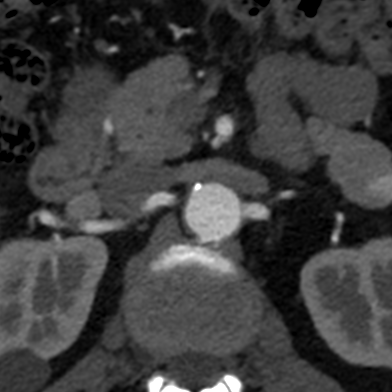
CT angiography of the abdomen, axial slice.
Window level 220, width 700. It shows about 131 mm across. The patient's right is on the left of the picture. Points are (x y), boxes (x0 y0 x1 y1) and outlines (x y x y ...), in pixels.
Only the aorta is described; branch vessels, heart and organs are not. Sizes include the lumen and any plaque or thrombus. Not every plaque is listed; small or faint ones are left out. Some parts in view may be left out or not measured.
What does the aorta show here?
Abdominal aorta (186 184 241 241): single lumen, without aneurysm or stenosis, measuring 20 by 18 mm. Lumen: about 350 HU. Wall calcification: (198 186), along the right anterior wall.